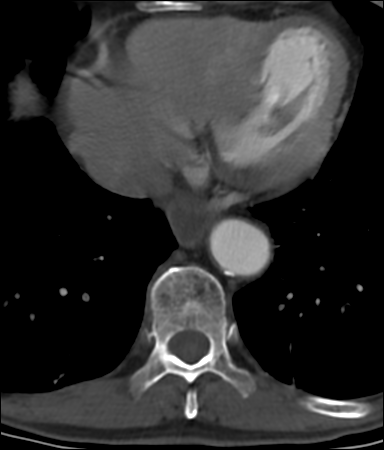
Axial CT angiography image of the chest.
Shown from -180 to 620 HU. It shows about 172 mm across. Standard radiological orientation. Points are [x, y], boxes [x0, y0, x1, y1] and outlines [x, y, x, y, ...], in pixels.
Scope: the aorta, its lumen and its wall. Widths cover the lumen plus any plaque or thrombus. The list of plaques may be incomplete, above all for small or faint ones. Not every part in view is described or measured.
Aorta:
Descending aorta [210, 219, 269, 275]: single lumen, without aneurysm or stenosis, 28 x 24 mm. Calcified plaque: [227, 272], along the right posterior wall.
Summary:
No aneurysm, dissection or stenosis here. Atherosclerosis, with calcified plaque.